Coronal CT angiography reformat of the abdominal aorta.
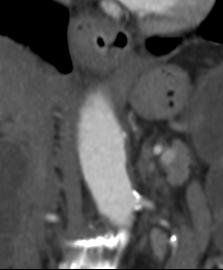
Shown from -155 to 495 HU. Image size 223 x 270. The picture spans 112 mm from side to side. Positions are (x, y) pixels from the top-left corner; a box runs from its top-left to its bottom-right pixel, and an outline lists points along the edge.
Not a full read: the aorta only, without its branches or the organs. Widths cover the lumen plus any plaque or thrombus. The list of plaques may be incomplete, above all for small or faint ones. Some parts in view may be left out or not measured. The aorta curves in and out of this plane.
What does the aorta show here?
Abdominal aorta outline (95, 93) (102, 93) (119, 126) (126, 130) (123, 149) (126, 162) (133, 171) (127, 176) (133, 178) (138, 189) (143, 192) (142, 207) (133, 210) (131, 224) (128, 227) (104, 224) (111, 223) (112, 220) (99, 212) (84, 179) (80, 164) (77, 148) (80, 113) (88, 95): no dissection or stenosis seen; the true width is hard to judge on this cut, up to about 23 mm wide on this picture. Non-calcified plaque or thrombus: (128, 168).